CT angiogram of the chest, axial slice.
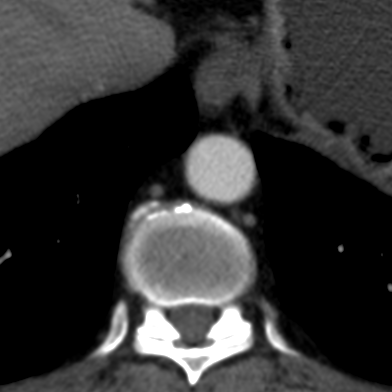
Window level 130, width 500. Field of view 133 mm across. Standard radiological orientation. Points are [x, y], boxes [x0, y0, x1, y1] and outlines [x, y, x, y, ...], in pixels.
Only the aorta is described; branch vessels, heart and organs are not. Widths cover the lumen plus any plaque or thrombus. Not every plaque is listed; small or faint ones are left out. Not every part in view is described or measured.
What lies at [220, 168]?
Patent lumen of the descending aorta.
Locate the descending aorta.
Outline [212, 136, 229, 138, 250, 155, 252, 178, 248, 186, 230, 200, 203, 195, 190, 181, 192, 150].
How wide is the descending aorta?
22 x 21 mm.
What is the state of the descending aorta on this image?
Single lumen, without aneurysm or stenosis.
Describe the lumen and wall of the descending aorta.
Patent lumen: near 230 HU.